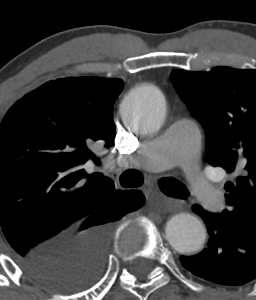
Transverse CT angiogram image through the chest.
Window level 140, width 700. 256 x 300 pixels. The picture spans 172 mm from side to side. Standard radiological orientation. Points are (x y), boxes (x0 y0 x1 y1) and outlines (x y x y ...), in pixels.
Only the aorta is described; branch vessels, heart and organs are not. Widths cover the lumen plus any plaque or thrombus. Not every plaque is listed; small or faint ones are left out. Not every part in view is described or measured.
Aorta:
Ascending aorta (120 86 165 136): no aneurysm, dissection or stenosis, diameter about 32 mm.
Descending aorta (166 215 204 251): no aneurysm, dissection or stenosis, measuring 27 by 24 mm. Patent lumen: near 240 HU.
Impression:
No aneurysm, dissection or stenosis here.